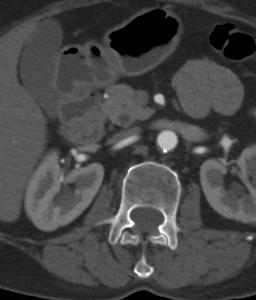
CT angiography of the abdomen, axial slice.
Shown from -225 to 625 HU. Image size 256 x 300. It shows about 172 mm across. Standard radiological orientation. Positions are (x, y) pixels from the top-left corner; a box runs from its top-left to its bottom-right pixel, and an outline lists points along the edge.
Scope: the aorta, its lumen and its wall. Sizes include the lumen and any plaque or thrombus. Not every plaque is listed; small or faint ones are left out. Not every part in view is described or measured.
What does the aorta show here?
Abdominal aorta (156, 130)-(176, 152): no aneurysm, dissection or stenosis, measuring 16 by 14 mm. Contrast-filled lumen: about 400 HU. Calcified plaque: (165, 150), on the posterior side.